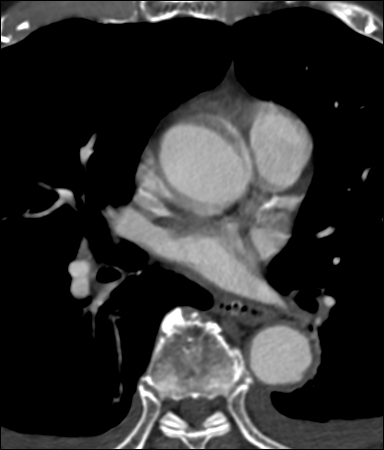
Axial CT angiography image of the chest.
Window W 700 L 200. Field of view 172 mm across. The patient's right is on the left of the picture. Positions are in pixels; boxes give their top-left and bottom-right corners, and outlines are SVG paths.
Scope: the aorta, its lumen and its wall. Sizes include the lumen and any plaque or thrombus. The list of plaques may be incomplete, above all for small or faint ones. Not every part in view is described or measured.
FINDINGS
Proximal ascending aorta x1=159 y1=123 x2=252 y2=216: wider than usual, 44 x 39 mm.
Descending aorta x1=246 y1=323 x2=314 y2=389: single lumen, without aneurysm or stenosis, diameter about 30 mm. Patent lumen: about 320 HU. Non-calcified wall material: (x=309, y=370), on the left posterior side, near 70 HU.
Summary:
Mild dilatation of the proximal ascending aorta. Atherosclerosis, with non-calcified plaque or thrombus.